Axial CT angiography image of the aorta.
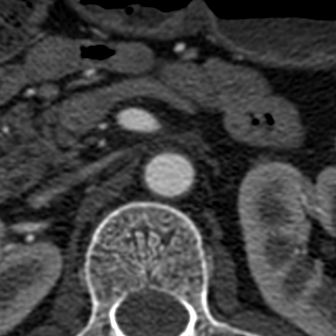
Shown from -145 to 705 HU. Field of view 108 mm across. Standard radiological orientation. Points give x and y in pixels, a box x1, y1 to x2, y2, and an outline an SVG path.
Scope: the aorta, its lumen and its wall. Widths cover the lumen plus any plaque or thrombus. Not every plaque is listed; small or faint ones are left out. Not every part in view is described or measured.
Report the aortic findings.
Aorta: x1=146 y1=154 x2=191 y2=194
- finding: single lumen, without aneurysm or stenosis
- size: measuring 15 by 13 mm
- patent lumen: near 420 HU